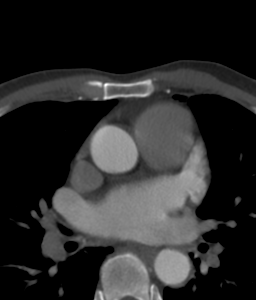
Axial CT angiogram image of the chest.
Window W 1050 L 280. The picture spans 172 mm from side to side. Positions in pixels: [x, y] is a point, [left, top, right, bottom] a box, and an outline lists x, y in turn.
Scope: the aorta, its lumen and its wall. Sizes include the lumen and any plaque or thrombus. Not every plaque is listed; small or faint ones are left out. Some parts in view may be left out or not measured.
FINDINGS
Proximal ascending aorta [91, 125, 137, 172]: no aneurysm, dissection or stenosis, 34 x 30 mm. Lumen: about 380 HU.
Descending thoracic aorta [154, 249, 189, 284]: single lumen, without aneurysm or stenosis, diameter about 24 mm. Lumen: near 410 HU.
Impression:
No aneurysm, dissection or stenosis here.